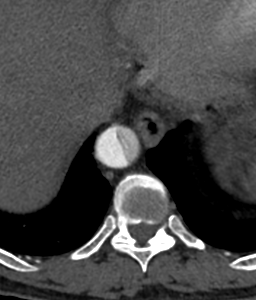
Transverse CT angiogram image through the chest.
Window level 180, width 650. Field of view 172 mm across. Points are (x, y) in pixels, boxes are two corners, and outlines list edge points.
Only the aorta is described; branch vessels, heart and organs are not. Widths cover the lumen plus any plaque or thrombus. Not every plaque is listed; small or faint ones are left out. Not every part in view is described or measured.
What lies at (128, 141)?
True lumen of the descending aorta.
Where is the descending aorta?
Outline (112, 125) (130, 129) (138, 141) (136, 156) (123, 167) (108, 166) (96, 157) (97, 139).
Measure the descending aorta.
Measuring 30 by 28 mm.
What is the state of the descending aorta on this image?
Dissected, with a true and a false lumen.
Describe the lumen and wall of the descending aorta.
True lumen: outline (119, 126) (130, 129) (138, 141) (138, 151) (130, 162) (118, 140) (119, 136) (117, 133), on the left side, near 260 HU. False lumen: outline (112, 125) (118, 125) (116, 133) (117, 140) (129, 162) (123, 167) (108, 166) (96, 157) (97, 139), along the right wall, near 400 HU.